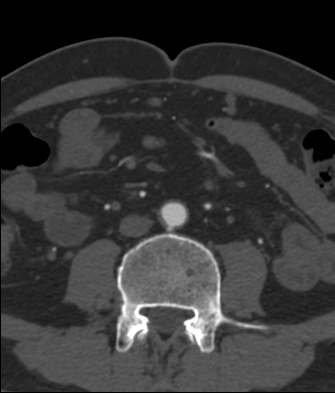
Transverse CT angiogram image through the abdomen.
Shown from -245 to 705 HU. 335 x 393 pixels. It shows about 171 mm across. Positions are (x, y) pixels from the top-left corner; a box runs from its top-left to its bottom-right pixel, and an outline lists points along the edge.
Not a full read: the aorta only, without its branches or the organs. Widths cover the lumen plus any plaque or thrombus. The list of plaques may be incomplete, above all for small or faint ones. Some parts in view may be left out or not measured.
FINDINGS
Abdominal aorta (161, 202)-(186, 227): no aneurysm, dissection or stenosis, measuring 14 by 13 mm.
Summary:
No aneurysm, dissection or stenosis here.